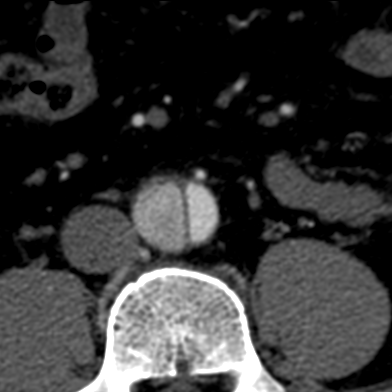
Axial CT angiogram image of the abdomen.
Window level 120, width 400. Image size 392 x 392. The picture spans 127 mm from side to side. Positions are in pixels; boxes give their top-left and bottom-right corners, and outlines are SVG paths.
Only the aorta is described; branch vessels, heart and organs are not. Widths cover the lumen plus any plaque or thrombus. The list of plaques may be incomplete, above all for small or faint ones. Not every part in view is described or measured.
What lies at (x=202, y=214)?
True lumen of the abdominal aorta.
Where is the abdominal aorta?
x1=134 y1=184 x2=218 y2=249.
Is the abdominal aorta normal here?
Dissection, with two lumens.
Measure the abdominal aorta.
28 x 21 mm.
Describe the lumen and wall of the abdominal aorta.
True lumen: outline M189 184H201L212 195L218 209L214 230L199 243L189 240L185 220L188 205L184 194Z, along the left wall, near 210 HU. False lumen: (x=159, y=214), along the right wall, about 140 HU.